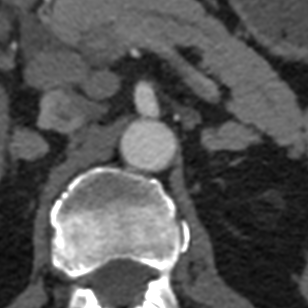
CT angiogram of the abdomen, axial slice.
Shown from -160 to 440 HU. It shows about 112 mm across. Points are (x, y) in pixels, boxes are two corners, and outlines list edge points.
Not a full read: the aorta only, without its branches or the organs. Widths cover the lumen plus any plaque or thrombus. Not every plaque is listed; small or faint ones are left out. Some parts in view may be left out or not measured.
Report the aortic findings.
Abdominal aorta: (124, 122)-(172, 167)
- finding: not aneurysmal, dissected or narrowed
- size: diameter about 18 mm
- contrast-filled lumen: near 240 HU